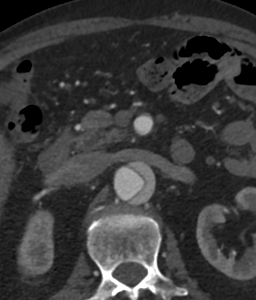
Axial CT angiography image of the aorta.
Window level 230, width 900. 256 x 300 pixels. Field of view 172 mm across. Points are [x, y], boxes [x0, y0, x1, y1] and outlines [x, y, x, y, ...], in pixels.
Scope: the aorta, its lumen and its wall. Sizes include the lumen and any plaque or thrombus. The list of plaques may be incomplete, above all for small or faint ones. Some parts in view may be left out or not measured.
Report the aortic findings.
[{"segment": "aorta", "location": "[114, 162, 153, 203]", "finding": "dissected, with a true and a false lumen", "size": "about 28 mm across", "true lumen": "outline [122, 167, 128, 167, 142, 178, 142, 186, 127, 200, 122, 199, 114, 187, 116, 172], on the right side, about 340 HU", "false lumen": "outline [134, 162, 142, 162, 153, 174, 153, 188, 150, 189, 152, 192, 145, 201, 139, 203, 130, 202, 140, 193, 147, 181, 143, 173, 136, 170, 135, 166, 130, 165, 130, 163], along the left wall, about 240 HU"}]